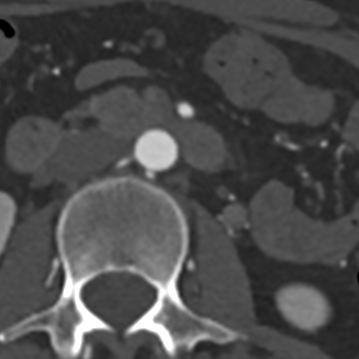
Transverse CT angiography image through the abdomen.
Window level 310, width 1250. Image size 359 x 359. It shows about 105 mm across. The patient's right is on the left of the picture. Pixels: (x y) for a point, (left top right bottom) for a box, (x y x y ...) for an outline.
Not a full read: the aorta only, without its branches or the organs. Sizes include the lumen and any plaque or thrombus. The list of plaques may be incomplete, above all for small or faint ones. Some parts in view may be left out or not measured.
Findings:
Abdominal aorta outline (146 130 163 130 175 140 177 158 167 168 148 170 134 158 137 139): normal, 13 x 12 mm.
Conclusion:
Normal aorta here.